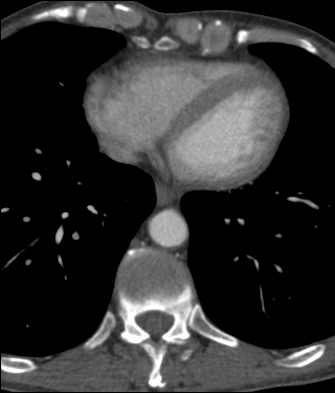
Transverse CT angiogram image through the aorta.
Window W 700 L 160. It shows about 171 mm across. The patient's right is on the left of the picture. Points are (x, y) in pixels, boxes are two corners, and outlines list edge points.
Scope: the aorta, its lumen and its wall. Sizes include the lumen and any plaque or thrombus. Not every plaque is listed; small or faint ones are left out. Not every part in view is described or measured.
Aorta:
Aorta outline (164, 211) (172, 211) (184, 224) (185, 236) (178, 244) (162, 245) (151, 234) (152, 220): not aneurysmal, dissected or narrowed, diameter about 18 mm. Lumen: near 290 HU.
Impression:
No aneurysm, dissection or stenosis here.